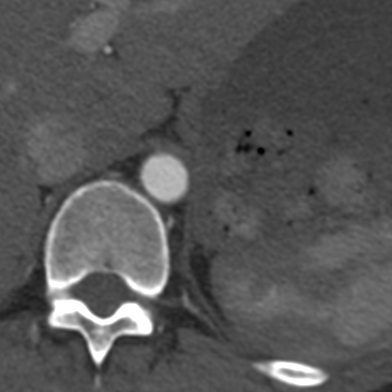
Transverse CT angiography image through the aorta.
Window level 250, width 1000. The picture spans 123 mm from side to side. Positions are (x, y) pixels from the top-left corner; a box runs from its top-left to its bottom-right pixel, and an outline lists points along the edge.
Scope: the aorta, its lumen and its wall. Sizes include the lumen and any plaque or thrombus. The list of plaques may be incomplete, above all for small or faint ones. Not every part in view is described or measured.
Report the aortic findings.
Aorta: (143, 154)-(187, 201)
- finding: unremarkable
- size: measuring 16 by 14 mm